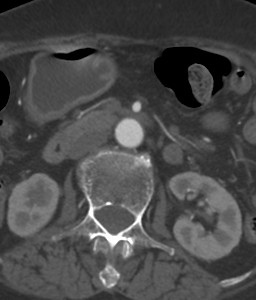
Axial CT angiogram image of the abdomen.
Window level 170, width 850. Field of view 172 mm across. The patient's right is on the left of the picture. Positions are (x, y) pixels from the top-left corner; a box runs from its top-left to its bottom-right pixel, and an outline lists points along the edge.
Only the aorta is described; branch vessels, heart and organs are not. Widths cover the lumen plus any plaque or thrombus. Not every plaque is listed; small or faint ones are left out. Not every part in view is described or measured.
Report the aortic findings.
[{"segment": "abdominal aorta", "location": "(116, 119)-(142, 146)", "finding": "not aneurysmal, dissected or narrowed", "size": "measuring 19 by 18 mm", "patent lumen": "near 360 HU"}]